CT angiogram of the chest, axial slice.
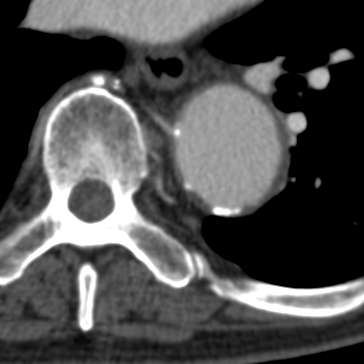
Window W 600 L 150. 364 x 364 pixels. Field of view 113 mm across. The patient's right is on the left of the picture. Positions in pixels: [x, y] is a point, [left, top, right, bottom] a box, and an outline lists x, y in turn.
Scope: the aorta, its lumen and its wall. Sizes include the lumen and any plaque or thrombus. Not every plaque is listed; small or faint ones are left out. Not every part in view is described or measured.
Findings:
Descending aorta outline [214, 86, 236, 86, 250, 93, 271, 114, 280, 145, 276, 171, 263, 195, 236, 215, 214, 215, 195, 191, 186, 191, 181, 186, 175, 138, 171, 135, 171, 125, 184, 110]: wider than usual, short axis about 32 mm (oblique cut). Calcified plaque: [177, 132], along the right wall; [218, 211], along the posterior wall.
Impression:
Mild dilatation of the descending aorta. Atherosclerosis, with aortic wall calcification.